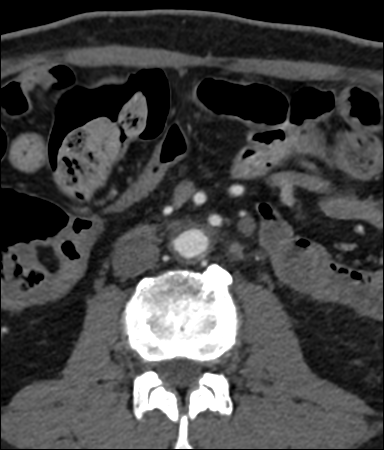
Transverse CT angiography image through the abdomen.
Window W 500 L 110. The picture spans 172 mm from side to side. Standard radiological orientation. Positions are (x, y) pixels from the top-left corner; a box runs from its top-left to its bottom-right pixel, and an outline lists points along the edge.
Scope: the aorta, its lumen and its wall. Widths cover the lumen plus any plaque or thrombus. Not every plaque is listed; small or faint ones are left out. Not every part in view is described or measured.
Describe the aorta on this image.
Abdominal aorta: (173, 227)-(206, 258)
- finding: single lumen, without aneurysm or stenosis
- size: about 15 mm across
- contrast-filled lumen: outline (193, 230) (206, 237) (206, 246) (197, 254) (186, 257) (177, 249) (177, 239) (186, 231), about 230 HU
- non-calcified wall material: (179, 232), on the right anterior side, near 20 HU